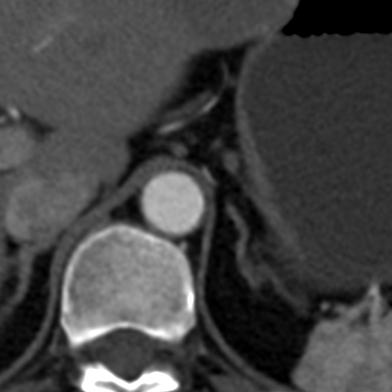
CT angiography of the abdomen, axial slice.
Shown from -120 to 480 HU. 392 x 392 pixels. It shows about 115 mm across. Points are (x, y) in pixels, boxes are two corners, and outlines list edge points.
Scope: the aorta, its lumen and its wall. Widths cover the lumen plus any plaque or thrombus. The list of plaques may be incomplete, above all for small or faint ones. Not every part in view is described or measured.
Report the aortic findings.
Abdominal aorta (144, 172)-(203, 233): normal, 19 x 17 mm.